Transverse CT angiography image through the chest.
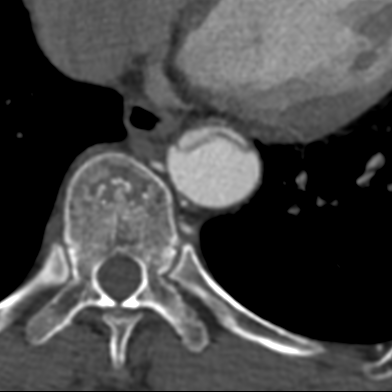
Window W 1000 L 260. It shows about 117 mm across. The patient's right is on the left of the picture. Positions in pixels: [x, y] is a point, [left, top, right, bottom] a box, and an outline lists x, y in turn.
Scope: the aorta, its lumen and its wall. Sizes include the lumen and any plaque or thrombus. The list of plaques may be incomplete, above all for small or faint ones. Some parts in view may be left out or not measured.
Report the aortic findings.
Descending aorta: [168, 127, 259, 207]
- finding: dissection
- size: measuring 27 by 24 mm
- true lumen: [203, 136], on the anterior side, near 370 HU
- false lumen: [214, 175], about 470 HU